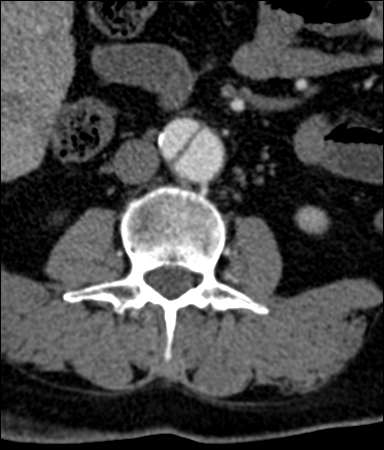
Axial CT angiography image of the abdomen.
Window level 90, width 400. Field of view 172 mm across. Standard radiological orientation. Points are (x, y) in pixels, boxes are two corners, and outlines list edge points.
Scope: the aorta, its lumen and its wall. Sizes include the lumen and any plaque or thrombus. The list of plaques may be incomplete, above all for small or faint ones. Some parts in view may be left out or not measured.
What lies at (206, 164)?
False lumen of the abdominal aorta.
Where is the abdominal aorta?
Outline (177, 119) (190, 119) (196, 122) (215, 135) (221, 144) (221, 165) (206, 182) (181, 177) (159, 147) (159, 135).
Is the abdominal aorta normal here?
Dissection.
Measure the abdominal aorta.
32 x 24 mm.
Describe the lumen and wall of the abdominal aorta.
True lumen: (177, 134), along the right anterior wall. False lumen: (206, 164), along the left posterior wall, near 190 HU. Wall calcification: (161, 138), along the right wall.